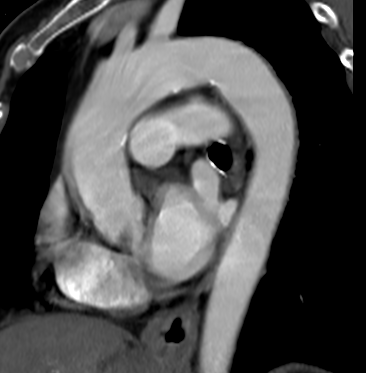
Oblique sagittal (candy-cane) CT angiography reformat of the thoracic aorta.
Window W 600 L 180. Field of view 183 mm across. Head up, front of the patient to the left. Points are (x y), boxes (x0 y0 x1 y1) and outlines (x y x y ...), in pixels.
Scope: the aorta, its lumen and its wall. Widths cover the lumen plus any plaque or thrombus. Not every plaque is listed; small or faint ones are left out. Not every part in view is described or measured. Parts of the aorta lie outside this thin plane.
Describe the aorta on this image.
Aorta from the ascending part to the descending thoracic part outline (201 38 237 43 259 58 285 97 297 140 260 265 266 269 245 303 225 372 204 372 202 346 214 271 257 167 257 145 238 110 207 82 155 99 130 122 122 150 130 186 113 197 73 197 63 171 69 133 103 63 148 40): not aneurysmal, dissected or narrowed, greatest width here about 30 mm. Non-calcified plaque or thrombus: (261 274). Calcified plaque: (122 142); (175 90).